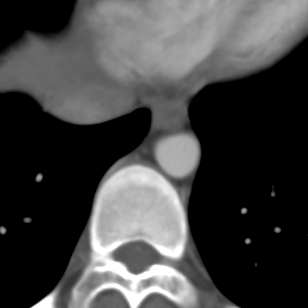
Axial CT angiogram image of the chest.
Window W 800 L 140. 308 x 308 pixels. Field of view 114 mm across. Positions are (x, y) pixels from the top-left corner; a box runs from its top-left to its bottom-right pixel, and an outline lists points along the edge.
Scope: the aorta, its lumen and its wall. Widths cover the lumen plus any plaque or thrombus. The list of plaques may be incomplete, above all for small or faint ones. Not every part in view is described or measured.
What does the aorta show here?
Descending aorta (159, 136)-(196, 173): unremarkable, 15 x 14 mm.